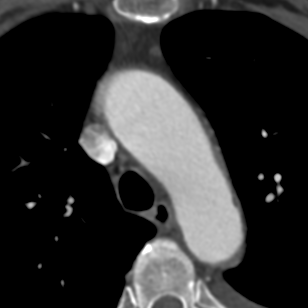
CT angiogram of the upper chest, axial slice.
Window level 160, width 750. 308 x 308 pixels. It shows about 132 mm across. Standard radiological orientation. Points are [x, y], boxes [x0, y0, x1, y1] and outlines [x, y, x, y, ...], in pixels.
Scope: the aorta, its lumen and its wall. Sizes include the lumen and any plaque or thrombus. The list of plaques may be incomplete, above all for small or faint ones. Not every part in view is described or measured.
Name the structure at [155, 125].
Contrast-filled lumen of the aortic arch.
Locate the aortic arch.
Outline [130, 70, 146, 71, 159, 76, 187, 103, 198, 120, 209, 142, 212, 156, 225, 178, 231, 202, 239, 213, 242, 239, 229, 258, 217, 262, 204, 261, 190, 250, 177, 222, 176, 209, 168, 190, 122, 145, 108, 124, 104, 106, 99, 101, 99, 90, 114, 74].
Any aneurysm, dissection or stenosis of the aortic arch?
No aneurysm, dissection or stenosis.
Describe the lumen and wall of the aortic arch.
Contrast-filled lumen: about 340 HU.
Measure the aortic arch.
Cut lengthwise, about 32 mm wide.